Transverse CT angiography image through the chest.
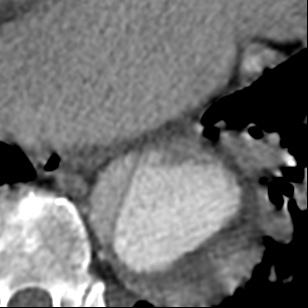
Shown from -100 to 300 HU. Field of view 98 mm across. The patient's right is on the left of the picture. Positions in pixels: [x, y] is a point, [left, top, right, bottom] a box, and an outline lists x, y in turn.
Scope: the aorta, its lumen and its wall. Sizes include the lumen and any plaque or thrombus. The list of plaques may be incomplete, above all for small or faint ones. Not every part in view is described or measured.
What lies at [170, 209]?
False lumen of the descending thoracic aorta.
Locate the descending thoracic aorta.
[90, 144, 250, 286].
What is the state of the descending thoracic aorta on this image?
Aneurysm with dissection.
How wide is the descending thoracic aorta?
51 x 45 mm.
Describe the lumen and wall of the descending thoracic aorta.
True lumen: outline [128, 153, 135, 153, 137, 160, 110, 227, 100, 239, 90, 221, 92, 193, 100, 175], along the right wall, near 140 HU. False lumen: outline [151, 149, 170, 153, 170, 163, 187, 159, 195, 163, 220, 161, 240, 187, 240, 204, 216, 232, 162, 269, 130, 271, 119, 262, 113, 243, 106, 236, 138, 158], near 210 HU. Non-calcified plaque or thrombus: [194, 264], along the left posterior wall.